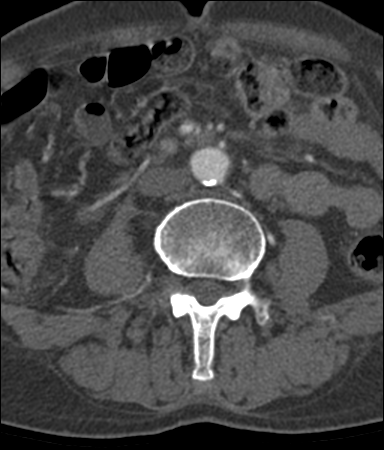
Transverse CT angiogram image through the abdomen.
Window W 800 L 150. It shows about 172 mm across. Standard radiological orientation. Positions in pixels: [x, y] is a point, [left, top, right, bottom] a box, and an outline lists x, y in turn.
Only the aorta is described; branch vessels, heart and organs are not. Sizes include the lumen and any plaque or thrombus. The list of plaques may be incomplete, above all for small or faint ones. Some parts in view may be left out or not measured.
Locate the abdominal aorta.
[189, 144, 228, 185].
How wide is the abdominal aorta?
Diameter about 18 mm.
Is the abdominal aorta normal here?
Not aneurysmal, dissected or narrowed.
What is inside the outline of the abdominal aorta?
Patent lumen: [209, 163]. Calcified plaque: [212, 182], along the posterior wall.